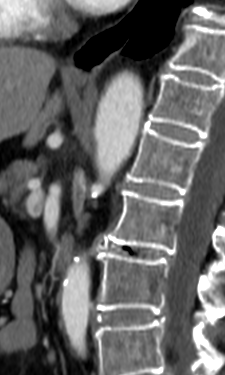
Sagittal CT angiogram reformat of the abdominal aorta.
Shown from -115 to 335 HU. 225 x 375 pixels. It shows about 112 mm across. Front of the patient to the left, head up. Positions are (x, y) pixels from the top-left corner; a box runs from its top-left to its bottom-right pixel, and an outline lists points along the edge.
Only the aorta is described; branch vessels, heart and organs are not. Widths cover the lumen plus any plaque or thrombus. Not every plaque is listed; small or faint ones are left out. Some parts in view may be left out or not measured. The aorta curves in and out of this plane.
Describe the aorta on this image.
Abdominal aorta (94, 74)-(142, 175): no aneurysm, dissection or stenosis, greatest width here about 22 mm.
Abdominal aorta (57, 250)-(91, 339): single lumen, without aneurysm or stenosis, greatest width here about 14 mm. Non-calcified plaque or thrombus: (60, 294); (86, 258). Wall calcification: (65, 282); (76, 259).